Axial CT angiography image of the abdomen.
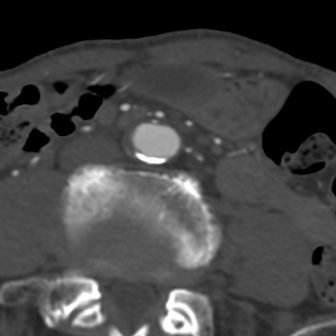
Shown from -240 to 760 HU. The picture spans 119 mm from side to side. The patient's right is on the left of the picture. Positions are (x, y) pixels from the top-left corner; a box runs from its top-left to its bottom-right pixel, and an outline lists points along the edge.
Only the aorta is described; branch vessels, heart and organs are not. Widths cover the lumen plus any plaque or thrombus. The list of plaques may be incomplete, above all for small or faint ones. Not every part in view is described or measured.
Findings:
Abdominal aorta (125, 122)-(177, 163): single lumen, without aneurysm or stenosis, short axis about 15 mm (oblique cut). Contrast-filled lumen: outline (141, 124) (170, 128) (177, 135) (176, 151) (168, 156) (138, 150) (133, 134), near 400 HU. Non-calcified wall material: outline (131, 124) (136, 125) (132, 134) (135, 148) (129, 153) (125, 147) (125, 132), on the right side. Calcified plaque: (155, 160), along the posterior wall.
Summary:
No aneurysm, dissection or stenosis here. Atherosclerosis, with calcified plaque and non-calcified plaque or thrombus.